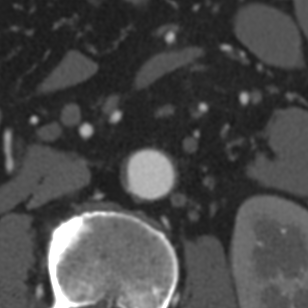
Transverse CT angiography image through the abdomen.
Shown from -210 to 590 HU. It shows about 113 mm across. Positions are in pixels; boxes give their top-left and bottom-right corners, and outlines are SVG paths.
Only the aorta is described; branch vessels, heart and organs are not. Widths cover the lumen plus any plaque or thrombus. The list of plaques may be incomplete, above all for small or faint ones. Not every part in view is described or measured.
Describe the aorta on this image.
[{"segment": "abdominal aorta", "location": "x1=119 y1=148 x2=173 y2=198", "finding": "no aneurysm, dissection or stenosis", "size": "measuring 20 by 18 mm", "lumen": "(x=154, y=176), about 350 HU", "non-calcified wall material": "(x=124, y=172), along the right wall, near 40 HU"}]